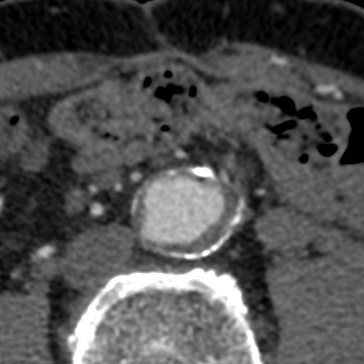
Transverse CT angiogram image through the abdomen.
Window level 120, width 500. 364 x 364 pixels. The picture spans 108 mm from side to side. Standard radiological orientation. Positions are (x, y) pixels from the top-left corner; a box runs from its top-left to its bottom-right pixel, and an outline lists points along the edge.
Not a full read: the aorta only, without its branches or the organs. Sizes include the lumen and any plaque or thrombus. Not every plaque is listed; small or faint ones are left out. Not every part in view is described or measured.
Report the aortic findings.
[{"segment": "abdominal aorta", "location": "(131, 163)-(240, 259)", "finding": "aneurysmal", "size": "about 30 mm across", "patent lumen": "(179, 210), near 220 HU", "non-calcified wall material": "(140, 217), on the right side; outline (222, 214) (226, 216) (222, 233) (207, 248) (161, 252) (150, 246) (153, 241) (190, 242), on the posterior side; outline (201, 179) (219, 179) (230, 186) (235, 205) (225, 211) (218, 188) (201, 185), on the left anterior side", "wall calcification": "(203, 172), on the left anterior side; (205, 253), along the left posterior wall"}]